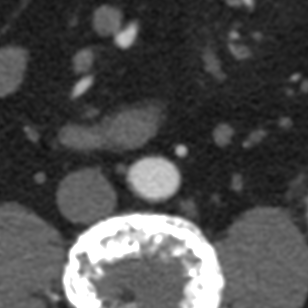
Transverse CT angiogram image through the abdomen.
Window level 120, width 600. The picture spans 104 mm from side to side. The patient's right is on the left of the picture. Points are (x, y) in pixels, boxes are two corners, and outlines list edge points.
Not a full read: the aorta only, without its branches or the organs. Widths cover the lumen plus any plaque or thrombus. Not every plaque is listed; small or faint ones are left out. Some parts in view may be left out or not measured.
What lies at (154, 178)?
Patent lumen of the abdominal aorta.
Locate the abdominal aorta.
Outline (146, 159) (160, 159) (176, 173) (176, 184) (166, 194) (148, 196) (134, 184) (132, 171).
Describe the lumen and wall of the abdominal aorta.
Patent lumen: near 270 HU.
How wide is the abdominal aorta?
About 13 mm wide, cut at a slant.
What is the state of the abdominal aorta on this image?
Unremarkable.